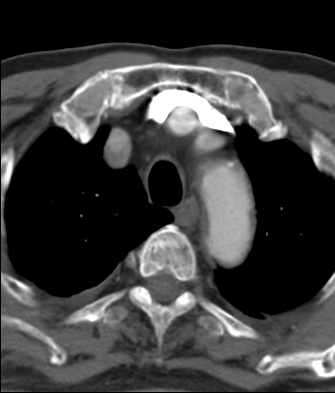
Transverse CT angiography image through the upper chest.
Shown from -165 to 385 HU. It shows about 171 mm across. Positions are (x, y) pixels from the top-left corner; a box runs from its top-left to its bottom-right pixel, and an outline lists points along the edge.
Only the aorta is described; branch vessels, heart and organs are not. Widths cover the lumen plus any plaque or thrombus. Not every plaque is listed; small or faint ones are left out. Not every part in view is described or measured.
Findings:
Aortic arch outline (222, 165) (228, 165) (240, 177) (248, 198) (248, 239) (245, 241) (243, 250) (234, 260) (223, 260) (216, 256) (210, 248) (211, 220) (206, 192) (203, 188) (203, 178) (212, 169): not aneurysmal, dissected or narrowed, seen along its length, about 21 mm in width.
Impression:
No aneurysm, dissection or stenosis here.